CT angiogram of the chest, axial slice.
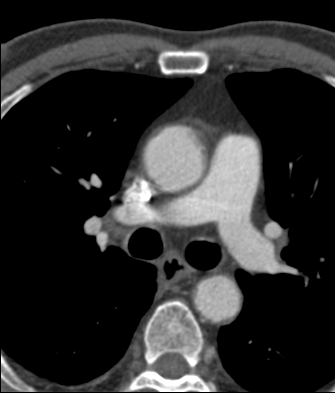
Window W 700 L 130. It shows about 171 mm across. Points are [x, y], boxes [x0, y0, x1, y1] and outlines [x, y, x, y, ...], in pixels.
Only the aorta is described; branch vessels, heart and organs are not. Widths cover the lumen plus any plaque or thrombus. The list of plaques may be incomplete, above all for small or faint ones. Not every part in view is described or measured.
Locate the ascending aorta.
[147, 127, 201, 189].
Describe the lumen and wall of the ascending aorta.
Lumen: about 270 HU.
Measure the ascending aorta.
Measuring 32 by 28 mm.
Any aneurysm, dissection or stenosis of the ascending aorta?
Not aneurysmal, dissected or narrowed.
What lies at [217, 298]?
Lumen of the descending thoracic aorta.
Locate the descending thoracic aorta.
[197, 278, 237, 320].
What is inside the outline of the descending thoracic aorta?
Lumen: near 260 HU.
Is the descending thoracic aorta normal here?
Not aneurysmal, dissected or narrowed.
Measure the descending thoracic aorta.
About 22 mm across.